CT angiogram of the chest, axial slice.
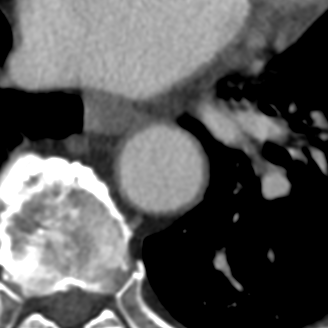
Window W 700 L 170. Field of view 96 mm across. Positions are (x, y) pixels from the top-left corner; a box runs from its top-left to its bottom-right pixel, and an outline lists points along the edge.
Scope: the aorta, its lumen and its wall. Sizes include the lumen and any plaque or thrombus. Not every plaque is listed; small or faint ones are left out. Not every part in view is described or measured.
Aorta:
Descending aorta (116, 127)-(200, 208): single lumen, without aneurysm or stenosis, about 25 mm across. Lumen: about 270 HU.
Impression:
No aneurysm, dissection or stenosis here.